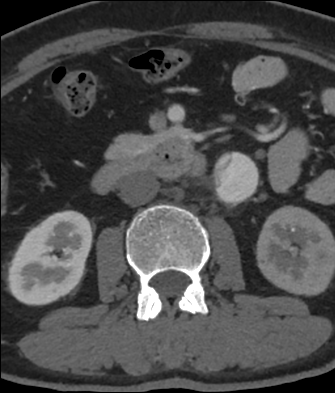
CT angiogram of the abdomen, axial slice.
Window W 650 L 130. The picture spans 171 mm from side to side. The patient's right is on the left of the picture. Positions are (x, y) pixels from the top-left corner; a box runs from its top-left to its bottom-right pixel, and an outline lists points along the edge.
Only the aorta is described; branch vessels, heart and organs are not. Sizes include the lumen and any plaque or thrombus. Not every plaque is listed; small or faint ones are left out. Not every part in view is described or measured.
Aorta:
Abdominal aorta outline (231, 153) (247, 156) (253, 162) (257, 172) (257, 184) (253, 192) (237, 202) (221, 198) (216, 190) (216, 164) (225, 155): dissection, with two lumens, 26 x 22 mm. True lumen: (220, 172), on the right anterior side. False lumen: (239, 180), about 230 HU.
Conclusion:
Dissection of the abdominal aorta.